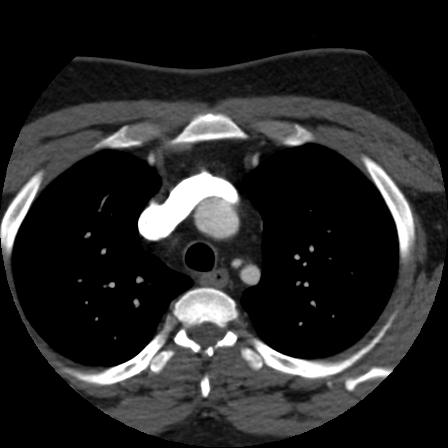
Transverse CT image through the upper chest.
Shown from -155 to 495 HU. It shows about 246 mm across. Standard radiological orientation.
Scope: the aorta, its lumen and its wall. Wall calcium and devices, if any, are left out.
The image passes through the aortic arch.
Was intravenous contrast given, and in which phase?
This is an arterial-phase CT angiogram. The aortic blood measures about 290 HU.
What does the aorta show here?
Normal aorta.